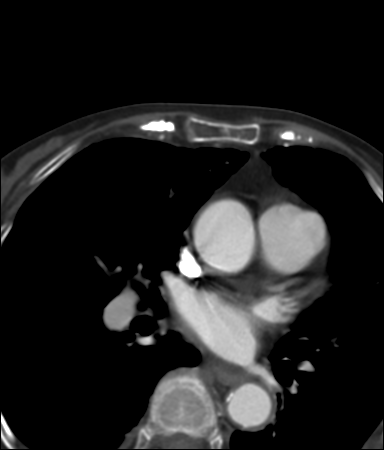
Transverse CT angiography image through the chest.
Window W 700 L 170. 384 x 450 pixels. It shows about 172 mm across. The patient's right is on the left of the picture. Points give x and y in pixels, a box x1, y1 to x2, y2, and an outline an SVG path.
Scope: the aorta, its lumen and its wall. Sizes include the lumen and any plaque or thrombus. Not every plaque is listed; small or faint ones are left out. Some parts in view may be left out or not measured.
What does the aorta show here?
Descending aorta x1=227 y1=384 x2=269 y2=425: single lumen, without aneurysm or stenosis, measuring 20 by 18 mm. Patent lumen: about 340 HU.